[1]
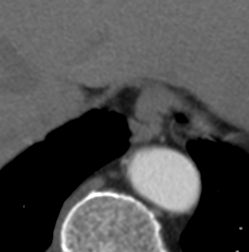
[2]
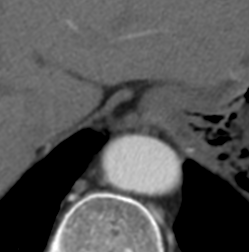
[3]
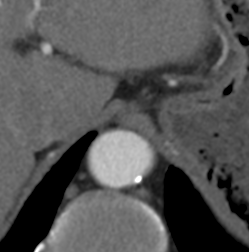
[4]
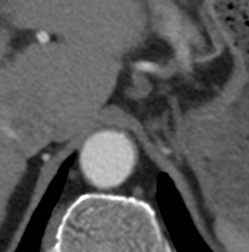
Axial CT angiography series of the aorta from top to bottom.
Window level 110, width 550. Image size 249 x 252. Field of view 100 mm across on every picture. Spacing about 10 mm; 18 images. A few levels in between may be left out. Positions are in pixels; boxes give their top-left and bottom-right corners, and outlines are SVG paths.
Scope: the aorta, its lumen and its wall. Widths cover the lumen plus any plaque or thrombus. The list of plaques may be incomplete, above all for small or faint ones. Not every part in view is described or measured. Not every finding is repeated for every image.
Image 3. Aorta outline M110 131H129L148 143L151 165L139 182L111 187L92 173L90 148L99 136Z: single lumen, without aneurysm or stenosis, measuring 26 by 23 mm.
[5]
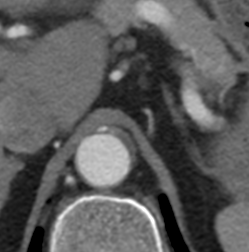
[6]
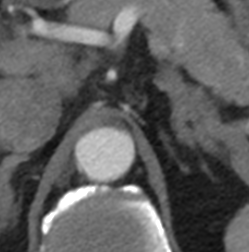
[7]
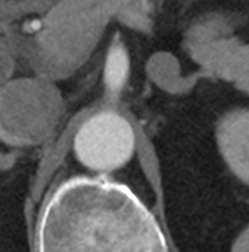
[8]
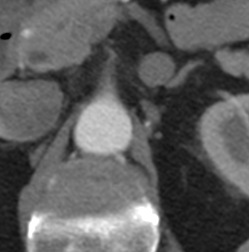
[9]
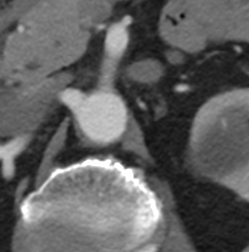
Image 5. Aorta outline M100 126L122 129L136 148L133 169L112 185H92L77 167L80 141Z: not aneurysmal, dissected or narrowed, 25 x 23 mm. Non-calcified wall material: (x=125, y=139), on the left anterior side.
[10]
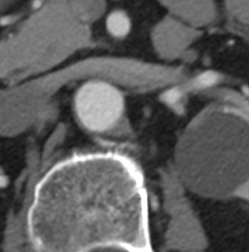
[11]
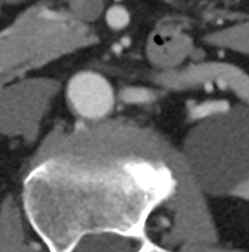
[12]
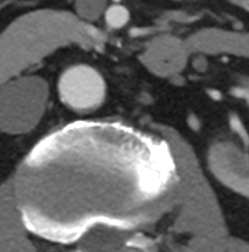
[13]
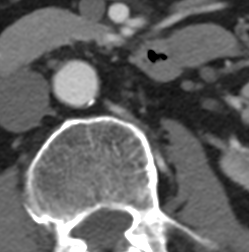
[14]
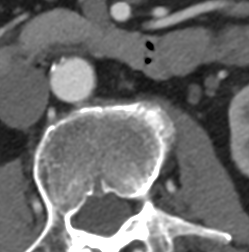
Image 14. Abdominal aorta outline M64 58L82 59L93 70V88L80 102L62 100L50 86V68Z: single lumen, without aneurysm or stenosis, measuring 19 by 18 mm. Calcified plaque: (x=53, y=68), on the right anterior side.
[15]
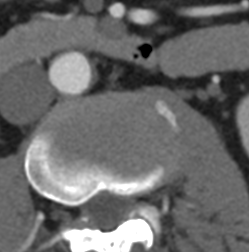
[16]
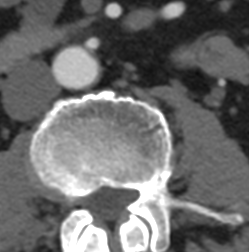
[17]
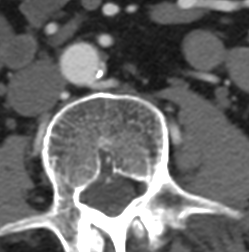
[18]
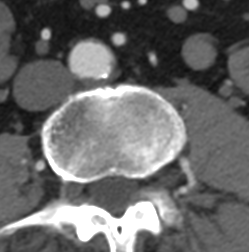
Image 16. Abdominal aorta outline M72 46L91 48L103 62V74L92 85L66 87L55 80L52 64L65 48Z: no aneurysm, dissection or stenosis, 21 x 17 mm.
Conclusion:
No aneurysm, dissection or stenosis on these images. Atherosclerosis, with calcified and non-calcified wall material.